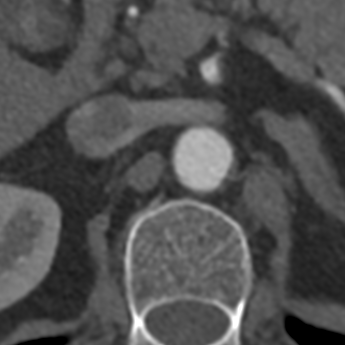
CT angiography of the abdomen, axial slice.
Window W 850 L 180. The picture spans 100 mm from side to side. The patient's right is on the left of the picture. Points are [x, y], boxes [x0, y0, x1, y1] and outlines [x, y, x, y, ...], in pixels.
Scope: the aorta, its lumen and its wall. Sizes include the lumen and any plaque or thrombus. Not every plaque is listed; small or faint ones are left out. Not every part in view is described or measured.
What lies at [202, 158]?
Contrast-filled lumen of the abdominal aorta.
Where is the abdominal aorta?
Outline [193, 128, 209, 128, 231, 150, 226, 173, 214, 187, 195, 189, 176, 172, 179, 140].
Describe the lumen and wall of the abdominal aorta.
Contrast-filled lumen: near 340 HU.
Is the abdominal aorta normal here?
No aneurysm, dissection or stenosis.
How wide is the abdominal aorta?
Diameter about 17 mm.